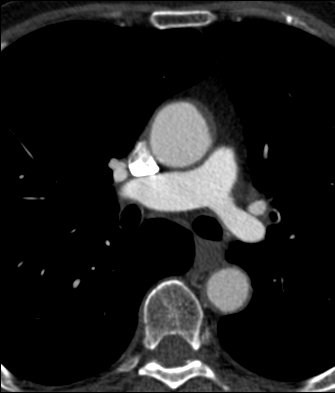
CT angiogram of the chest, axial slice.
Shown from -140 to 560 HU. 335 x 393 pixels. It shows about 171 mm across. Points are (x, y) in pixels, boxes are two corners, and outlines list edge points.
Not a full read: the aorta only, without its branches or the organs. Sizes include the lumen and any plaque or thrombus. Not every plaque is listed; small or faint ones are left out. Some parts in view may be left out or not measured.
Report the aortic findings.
[{"segment": "ascending aorta", "location": "(151, 97)-(214, 167)", "finding": "borderline in width, below aneurysm size; no dissection or stenosis", "size": "measuring 37 by 32 mm", "contrast-filled lumen": "near 340 HU", "non-calcified wall material": "(206, 114), on the left anterior side"},
{"segment": "descending aorta", "location": "(207, 269)-(247, 311)", "finding": "no aneurysm, dissection or stenosis", "size": "diameter about 21 mm", "contrast-filled lumen": "near 290 HU"}]